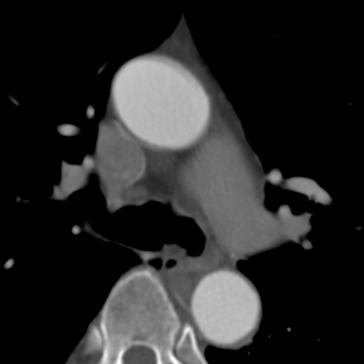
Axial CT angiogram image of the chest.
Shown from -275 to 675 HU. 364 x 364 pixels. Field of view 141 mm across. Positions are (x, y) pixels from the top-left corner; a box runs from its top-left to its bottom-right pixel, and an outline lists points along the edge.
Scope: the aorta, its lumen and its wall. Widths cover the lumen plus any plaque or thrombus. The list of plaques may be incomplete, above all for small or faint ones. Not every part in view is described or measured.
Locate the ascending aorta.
(114, 61)-(206, 145).
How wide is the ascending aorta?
About 30 mm wide, cut at a slant.
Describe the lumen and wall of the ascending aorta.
Lumen: about 400 HU.
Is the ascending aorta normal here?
No aneurysm, dissection or stenosis.
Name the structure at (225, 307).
Lumen of the descending aorta.
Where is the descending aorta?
(194, 273)-(257, 341).
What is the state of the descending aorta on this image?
Not aneurysmal, dissected or narrowed.
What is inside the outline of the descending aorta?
Lumen: about 410 HU.
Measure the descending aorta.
27 x 24 mm.